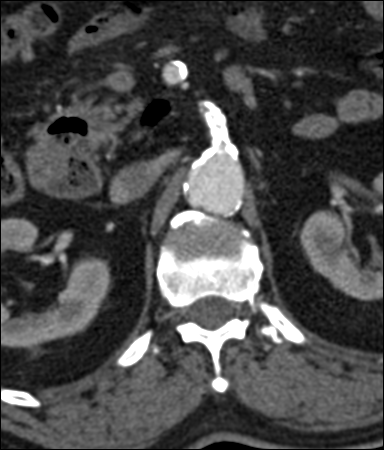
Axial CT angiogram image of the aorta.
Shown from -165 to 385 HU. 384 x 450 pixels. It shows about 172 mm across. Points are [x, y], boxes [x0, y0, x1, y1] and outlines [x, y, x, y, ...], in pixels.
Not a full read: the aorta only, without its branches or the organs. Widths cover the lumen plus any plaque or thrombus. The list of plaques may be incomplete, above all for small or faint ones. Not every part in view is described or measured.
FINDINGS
Aorta outline [214, 149, 233, 149, 242, 173, 242, 200, 240, 206, 230, 215, 194, 206, 183, 191, 183, 183, 188, 178, 189, 171, 203, 163, 207, 150]: single lumen, without aneurysm or stenosis, diameter about 28 mm. Calcified plaque: [186, 186], on the right side; [208, 153], along the anterior wall.
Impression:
No aneurysm, dissection or stenosis here. Aortic wall calcification.